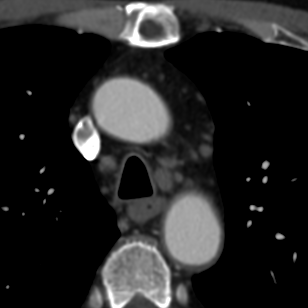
Transverse CT angiography image through the chest.
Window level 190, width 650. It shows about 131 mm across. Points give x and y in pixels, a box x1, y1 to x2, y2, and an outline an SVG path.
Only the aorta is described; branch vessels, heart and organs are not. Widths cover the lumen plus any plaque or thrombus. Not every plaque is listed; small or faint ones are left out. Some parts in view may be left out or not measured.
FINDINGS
Ascending aorta outline M113 74H131L141 78L152 84L169 101L178 120V138L173 143L156 147L133 146L113 139L95 127L88 111V98L101 79Z: no aneurysm, dissection or stenosis, about 29 mm wide, cut at a slant.
Descending aorta outline M183 186L206 189L215 199L221 215V252L218 258L206 267H180L168 258L162 246V208L167 199Z: no aneurysm, dissection or stenosis, short axis about 26 mm (oblique cut). Patent lumen: about 280 HU.
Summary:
No aneurysm, dissection or stenosis here.